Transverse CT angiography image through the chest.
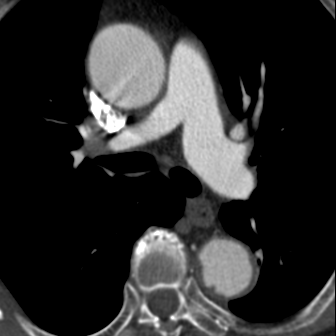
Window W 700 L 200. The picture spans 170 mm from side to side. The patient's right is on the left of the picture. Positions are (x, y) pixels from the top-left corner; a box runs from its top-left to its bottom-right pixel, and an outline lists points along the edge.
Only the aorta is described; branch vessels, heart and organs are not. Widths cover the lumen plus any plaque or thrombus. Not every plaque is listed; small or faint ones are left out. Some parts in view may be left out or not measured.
Aorta:
Ascending aorta (90, 24)-(164, 107): wider than usual, measuring 43 by 37 mm.
Descending thoracic aorta (196, 236)-(256, 296): mild dilatation, measuring 32 by 30 mm. Patent lumen: outline (213, 240) (225, 240) (238, 244) (246, 253) (250, 265) (249, 280) (245, 287) (232, 295) (226, 295) (218, 291) (214, 284) (208, 286) (205, 282) (204, 265) (200, 253), about 290 HU. Non-calcified plaque or thrombus: outline (197, 257) (203, 265) (204, 285) (197, 276), on the right side; (212, 288), on the right posterior side; outline (225, 236) (237, 239) (253, 255) (256, 273) (251, 283) (249, 282) (251, 265) (246, 251) (238, 243) (224, 239), along the left anterior wall.
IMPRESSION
Mild dilatation of the ascending aorta and descending thoracic aorta. Atherosclerosis, with non-calcified plaque or thrombus.